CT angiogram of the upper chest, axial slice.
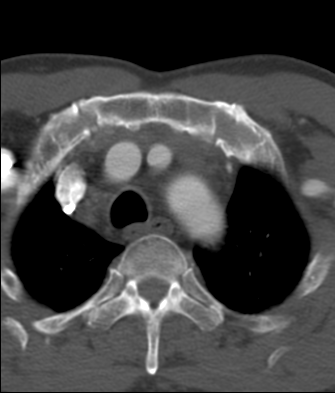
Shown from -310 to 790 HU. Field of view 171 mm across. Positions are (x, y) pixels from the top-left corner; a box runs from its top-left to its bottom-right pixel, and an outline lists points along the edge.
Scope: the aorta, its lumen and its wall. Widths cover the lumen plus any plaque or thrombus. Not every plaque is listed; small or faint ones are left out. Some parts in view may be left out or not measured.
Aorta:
Aortic arch (168, 176)-(220, 236): single lumen, without aneurysm or stenosis, only partly in this plane.
IMPRESSION
No aneurysm, dissection or stenosis here.